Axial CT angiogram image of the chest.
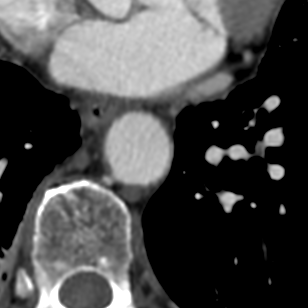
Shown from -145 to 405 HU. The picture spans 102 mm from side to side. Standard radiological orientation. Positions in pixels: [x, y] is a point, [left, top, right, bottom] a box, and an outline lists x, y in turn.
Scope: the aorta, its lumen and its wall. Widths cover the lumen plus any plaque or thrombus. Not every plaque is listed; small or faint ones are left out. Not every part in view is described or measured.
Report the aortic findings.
Descending thoracic aorta outline [125, 115, 150, 117, 166, 137, 166, 164, 162, 172, 148, 182, 119, 178, 109, 160, 109, 133]: no aneurysm, dissection or stenosis, about 22 mm across.